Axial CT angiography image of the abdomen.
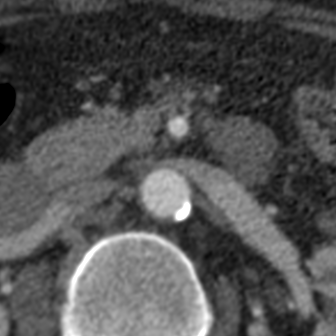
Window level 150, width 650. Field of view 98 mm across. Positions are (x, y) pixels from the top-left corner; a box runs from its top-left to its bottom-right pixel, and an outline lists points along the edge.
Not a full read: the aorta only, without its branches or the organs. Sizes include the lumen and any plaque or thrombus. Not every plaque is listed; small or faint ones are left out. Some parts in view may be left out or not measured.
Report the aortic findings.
Abdominal aorta (143, 170)-(191, 220): single lumen, without aneurysm or stenosis, short axis about 13 mm (oblique cut). Patent lumen: about 290 HU. Wall calcification: (183, 214), along the left posterior wall.